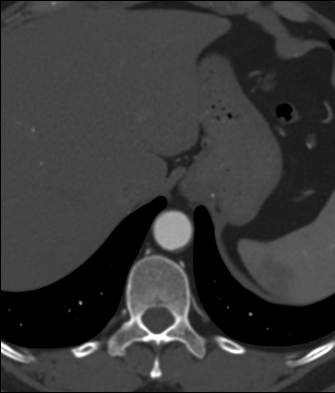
CT angiogram of the aorta, axial slice.
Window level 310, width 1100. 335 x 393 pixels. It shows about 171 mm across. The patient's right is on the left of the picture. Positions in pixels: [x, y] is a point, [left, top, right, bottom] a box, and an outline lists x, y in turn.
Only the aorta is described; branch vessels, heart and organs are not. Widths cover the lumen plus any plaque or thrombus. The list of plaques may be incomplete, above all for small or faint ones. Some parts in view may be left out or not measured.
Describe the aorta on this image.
[{"segment": "aorta", "location": "[153, 211, 192, 252]", "finding": "no aneurysm, dissection or stenosis", "size": "about 21 mm across", "lumen": "about 460 HU"}]